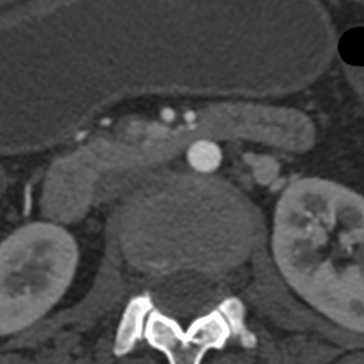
Transverse CT angiogram image through the abdomen.
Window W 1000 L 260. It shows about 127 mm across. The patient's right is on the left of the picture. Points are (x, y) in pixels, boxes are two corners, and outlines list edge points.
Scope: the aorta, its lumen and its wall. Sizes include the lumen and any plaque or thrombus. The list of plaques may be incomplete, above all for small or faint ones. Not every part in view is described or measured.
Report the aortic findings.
Abdominal aorta: (191, 144)-(217, 168)
- finding: normal
- size: diameter about 9 mm